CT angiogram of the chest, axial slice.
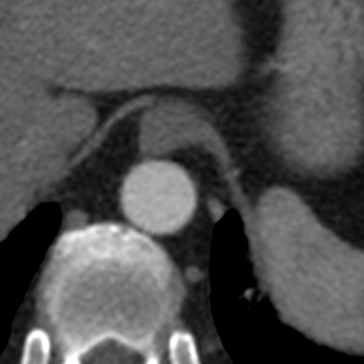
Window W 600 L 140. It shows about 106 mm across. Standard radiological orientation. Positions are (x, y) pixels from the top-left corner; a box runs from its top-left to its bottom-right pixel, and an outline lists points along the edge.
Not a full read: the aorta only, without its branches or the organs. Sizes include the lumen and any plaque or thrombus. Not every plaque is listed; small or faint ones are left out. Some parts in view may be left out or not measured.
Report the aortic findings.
Descending thoracic aorta: (126, 164)-(194, 232)
- finding: unremarkable
- size: about 20 mm across